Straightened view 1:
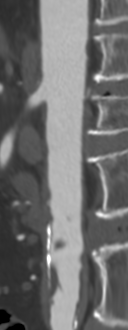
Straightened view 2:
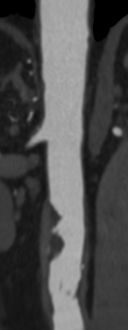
CT angiogram: the aorta straightened along its center line, two perpendicular views.
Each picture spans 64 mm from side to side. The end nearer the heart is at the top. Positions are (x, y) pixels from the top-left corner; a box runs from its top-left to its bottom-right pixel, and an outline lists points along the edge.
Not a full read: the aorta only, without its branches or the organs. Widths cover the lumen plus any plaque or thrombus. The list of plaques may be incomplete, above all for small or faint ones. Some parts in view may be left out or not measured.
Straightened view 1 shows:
Aorta from the diaphragm to the abdominal part outline (40, 0) (88, 0) (86, 87) (82, 101) (84, 220) (81, 231) (84, 263) (89, 271) (85, 310) (79, 329) (51, 329) (43, 323) (42, 316) (42, 263) (45, 258) (42, 238) (46, 226) (43, 188) (48, 179) (48, 146) (40, 59): not aneurysmal, dissected or narrowed, greatest width here about 24 mm. Non-calcified wall material: outline (43, 262) (46, 264) (46, 289) (49, 290) (52, 287) (52, 270) (55, 272) (57, 281) (50, 297) (48, 324) (43, 323) (44, 317) (42, 316) (44, 311) (41, 290); (48, 216); outline (83, 266) (88, 271) (85, 310) (81, 313) (79, 290) (80, 273). Wall calcification: (48, 258).
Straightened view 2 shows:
Aorta from the diaphragm to the abdominal part outline (39, 0) (89, 2) (80, 146) (84, 236) (88, 254) (83, 297) (88, 322) (83, 329) (52, 329) (45, 321) (47, 317) (43, 310) (40, 248) (43, 205) (49, 192) (47, 142) (41, 139) (37, 130) (45, 115): single lumen, without aneurysm or stenosis, up to about 24 mm wide on this picture. Non-calcified wall material: (47, 307); (50, 218).
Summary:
No aneurysm, dissection or stenosis here. Atherosclerosis, with calcified and non-calcified wall material.